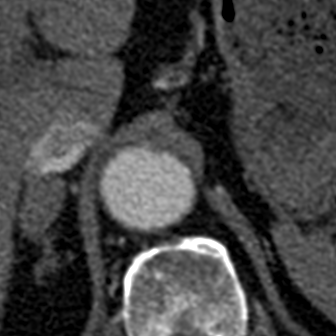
Transverse CT angiography image through the aorta.
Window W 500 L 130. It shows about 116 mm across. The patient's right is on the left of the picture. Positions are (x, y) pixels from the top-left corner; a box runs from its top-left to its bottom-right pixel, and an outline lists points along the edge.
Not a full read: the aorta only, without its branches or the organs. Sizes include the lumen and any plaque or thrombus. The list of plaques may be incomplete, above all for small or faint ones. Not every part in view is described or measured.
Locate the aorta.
(101, 150)-(192, 227).
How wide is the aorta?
Diameter about 29 mm.
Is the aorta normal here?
Mild dilatation; no dissection or stenosis.
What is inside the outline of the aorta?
Patent lumen: about 190 HU.